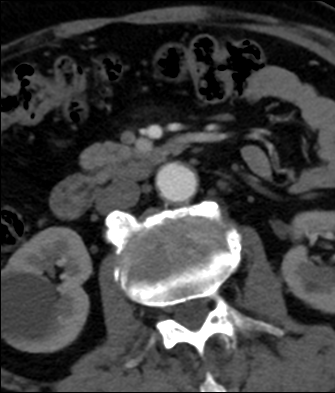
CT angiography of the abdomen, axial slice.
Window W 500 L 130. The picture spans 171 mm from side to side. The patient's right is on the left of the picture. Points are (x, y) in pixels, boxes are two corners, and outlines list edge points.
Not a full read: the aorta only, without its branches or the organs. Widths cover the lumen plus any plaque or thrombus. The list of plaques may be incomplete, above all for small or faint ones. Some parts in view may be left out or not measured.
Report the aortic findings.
Abdominal aorta (157, 160)-(198, 199): no aneurysm, dissection or stenosis, diameter about 21 mm. Non-calcified plaque or thrombus: (185, 164), along the left anterior wall, about 50 HU.